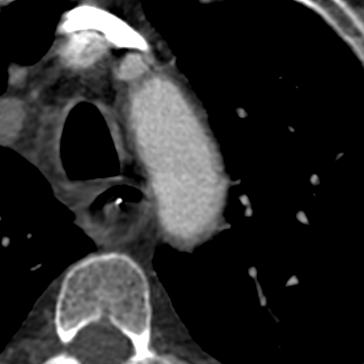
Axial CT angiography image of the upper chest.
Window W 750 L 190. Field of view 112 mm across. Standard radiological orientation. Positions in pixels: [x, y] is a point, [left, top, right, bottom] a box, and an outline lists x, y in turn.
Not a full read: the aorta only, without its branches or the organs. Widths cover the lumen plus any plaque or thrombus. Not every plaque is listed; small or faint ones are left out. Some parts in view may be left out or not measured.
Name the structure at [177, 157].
Lumen of the aortic arch.
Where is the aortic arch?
Outline [158, 81, 168, 81, 191, 110, 206, 138, 210, 166, 219, 182, 217, 209, 191, 235, 173, 233, 163, 223, 153, 174, 133, 128, 133, 97].
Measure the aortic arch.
Seen along its length, about 19 mm in width.
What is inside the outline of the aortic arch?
Lumen: about 310 HU.
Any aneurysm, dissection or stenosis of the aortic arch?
No aneurysm, dissection or stenosis.